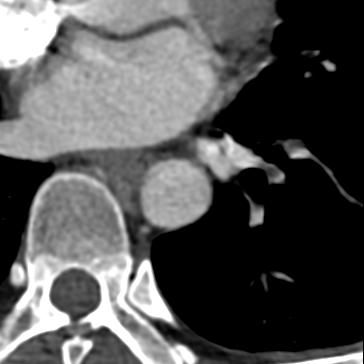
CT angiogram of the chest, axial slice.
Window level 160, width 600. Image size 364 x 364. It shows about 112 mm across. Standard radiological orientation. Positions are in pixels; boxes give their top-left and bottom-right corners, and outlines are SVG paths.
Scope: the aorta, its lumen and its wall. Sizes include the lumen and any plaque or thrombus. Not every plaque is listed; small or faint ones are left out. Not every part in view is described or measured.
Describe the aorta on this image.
Descending aorta x1=143 y1=161 x2=208 y2=226: not aneurysmal, dissected or narrowed, about 21 mm across. Contrast-filled lumen: about 250 HU.